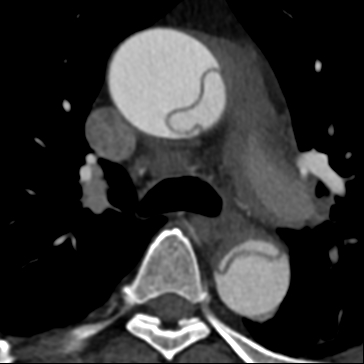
CT angiogram of the chest, axial slice.
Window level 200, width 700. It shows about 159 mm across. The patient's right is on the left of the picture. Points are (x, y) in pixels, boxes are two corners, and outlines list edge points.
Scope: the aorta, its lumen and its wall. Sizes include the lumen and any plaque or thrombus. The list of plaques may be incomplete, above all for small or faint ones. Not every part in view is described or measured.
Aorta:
Ascending aorta outline (149, 29) (172, 29) (186, 33) (200, 41) (217, 60) (218, 73) (225, 85) (225, 106) (220, 117) (211, 126) (191, 137) (171, 139) (141, 131) (120, 113) (110, 95) (109, 67) (115, 52) (124, 41): dissection, diameter about 50 mm. True lumen: outline (215, 69) (218, 69) (225, 85) (225, 106) (220, 117) (211, 126) (191, 137) (189, 131) (171, 128) (166, 120) (169, 107) (176, 103) (192, 105) (205, 101) (209, 97) (207, 78), on the left posterior side, near 340 HU. False lumen: (155, 71), about 370 HU.
Descending aorta outline (246, 241) (271, 243) (288, 261) (286, 291) (277, 306) (265, 318) (249, 317) (236, 312) (221, 298) (216, 287) (215, 272) (221, 260) (234, 247): dissected, with a true and a false lumen, 34 x 32 mm. True lumen: (251, 246), along the anterior wall. False lumen: (254, 285), about 300 HU.
IMPRESSION
Dissection of the ascending aorta and descending aorta. The ascending aorta is involved: Stanford type A.